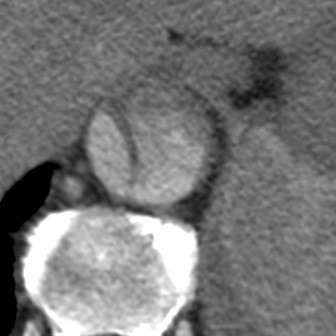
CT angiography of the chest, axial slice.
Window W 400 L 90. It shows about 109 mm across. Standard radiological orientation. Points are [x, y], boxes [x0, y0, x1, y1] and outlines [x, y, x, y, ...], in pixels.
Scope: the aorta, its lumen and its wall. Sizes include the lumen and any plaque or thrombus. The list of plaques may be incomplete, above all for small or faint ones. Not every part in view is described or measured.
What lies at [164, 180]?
False lumen of the descending aorta.
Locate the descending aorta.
[88, 79, 203, 204].
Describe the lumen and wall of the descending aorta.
True lumen: [114, 176], along the right posterior wall. False lumen: outline [157, 115, 176, 120, 189, 144, 203, 148, 201, 164, 185, 168, 197, 171, 193, 186, 169, 204, 123, 193, 144, 177, 137, 142, 146, 133, 134, 129, 137, 119, 151, 135, 171, 129, 156, 128], along the left posterior wall, about 150 HU.
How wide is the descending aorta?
About 39 mm across.
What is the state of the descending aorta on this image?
Dissected and aneurysmal.